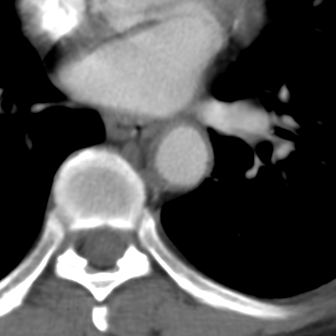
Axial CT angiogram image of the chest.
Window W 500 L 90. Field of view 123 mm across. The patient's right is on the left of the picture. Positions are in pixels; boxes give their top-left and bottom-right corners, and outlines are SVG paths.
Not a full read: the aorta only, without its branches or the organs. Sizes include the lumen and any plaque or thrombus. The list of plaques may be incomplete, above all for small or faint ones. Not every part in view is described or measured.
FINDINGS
Descending thoracic aorta outline M172 124L202 128L213 148V174L194 189L170 191L159 189L153 183L150 144Z: no aneurysm, dissection or stenosis, measuring 26 by 24 mm. Lumen: (x=182, y=157), about 190 HU. Non-calcified plaque or thrombus: (x=154, y=147), on the right anterior side; outline M152 165L170 184H187L189 188L185 191L160 189L153 183Z, on the right posterior side; outline M209 158L213 160V174L198 186L196 183L205 172Z, on the left posterior side.
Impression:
No aneurysm, dissection or stenosis here. Atherosclerosis, with non-calcified plaque or thrombus.